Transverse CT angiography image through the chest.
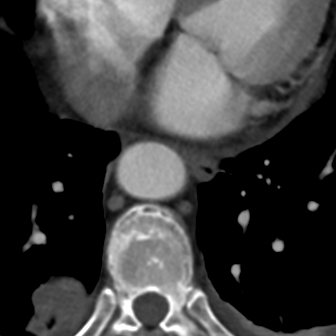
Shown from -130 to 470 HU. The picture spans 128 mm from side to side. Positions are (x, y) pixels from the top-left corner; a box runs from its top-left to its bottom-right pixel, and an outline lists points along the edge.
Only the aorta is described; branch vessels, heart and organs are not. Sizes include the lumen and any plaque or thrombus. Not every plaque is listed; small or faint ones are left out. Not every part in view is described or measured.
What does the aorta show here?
Descending thoracic aorta: outline (139, 143) (164, 144) (180, 157) (184, 164) (185, 180) (178, 191) (166, 198) (139, 198) (118, 182) (119, 157) (127, 148)
- finding: not aneurysmal, dissected or narrowed
- size: 27 x 21 mm
- patent lumen: about 260 HU